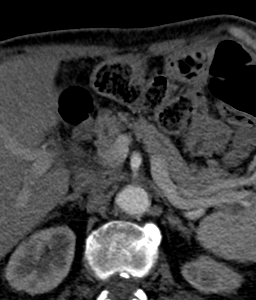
CT angiography of the abdomen, axial slice.
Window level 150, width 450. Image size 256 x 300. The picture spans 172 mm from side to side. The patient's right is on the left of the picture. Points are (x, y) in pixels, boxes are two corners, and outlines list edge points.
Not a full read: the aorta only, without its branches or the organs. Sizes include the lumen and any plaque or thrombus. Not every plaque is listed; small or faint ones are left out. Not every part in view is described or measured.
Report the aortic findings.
Abdominal aorta: (116, 184)-(148, 216)
- finding: single lumen, without aneurysm or stenosis
- size: measuring 23 by 22 mm
- contrast-filled lumen: outline (129, 186) (139, 187) (147, 196) (148, 206) (144, 211) (138, 214) (131, 214) (127, 210) (124, 210) (116, 201) (118, 195), near 220 HU